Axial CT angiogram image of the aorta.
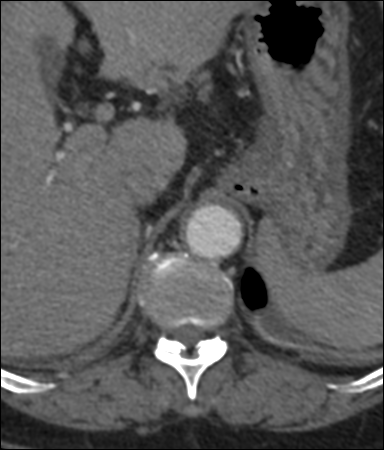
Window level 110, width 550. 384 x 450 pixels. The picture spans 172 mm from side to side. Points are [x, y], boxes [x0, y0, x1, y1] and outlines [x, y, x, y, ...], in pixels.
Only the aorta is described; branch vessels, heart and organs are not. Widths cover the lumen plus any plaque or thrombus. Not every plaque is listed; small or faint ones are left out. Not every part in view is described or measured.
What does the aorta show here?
Aorta [182, 198, 239, 257]: not aneurysmal, dissected or narrowed, about 27 mm across. Non-calcified plaque or thrombus: [202, 203], on the right anterior side.